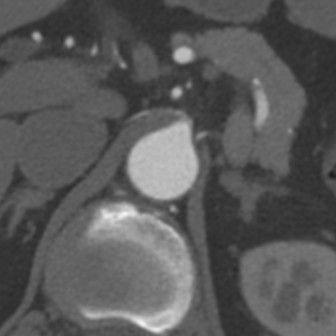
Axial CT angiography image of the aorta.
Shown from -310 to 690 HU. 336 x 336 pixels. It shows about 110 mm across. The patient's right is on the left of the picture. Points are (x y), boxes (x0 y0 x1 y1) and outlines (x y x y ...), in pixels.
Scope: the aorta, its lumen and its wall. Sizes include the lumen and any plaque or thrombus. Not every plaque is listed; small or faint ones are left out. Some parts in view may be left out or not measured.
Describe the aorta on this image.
Aorta outline (170 125 183 125 189 131 198 170 183 193 169 199 156 199 146 195 131 180 129 154 140 139): no aneurysm, dissection or stenosis, 25 x 22 mm.